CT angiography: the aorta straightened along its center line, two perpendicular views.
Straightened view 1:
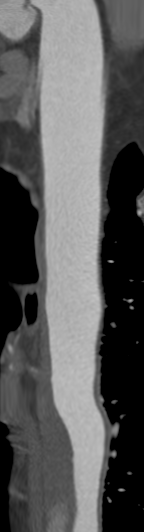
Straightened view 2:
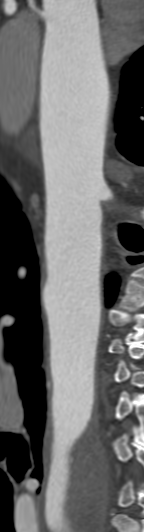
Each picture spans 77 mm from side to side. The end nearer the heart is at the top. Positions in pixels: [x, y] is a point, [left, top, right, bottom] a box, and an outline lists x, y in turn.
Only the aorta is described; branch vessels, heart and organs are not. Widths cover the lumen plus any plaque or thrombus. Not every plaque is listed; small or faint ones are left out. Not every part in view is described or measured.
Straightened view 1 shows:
[{"segment": "aorta from the ascending part to the descending thoracic part", "location": "[30, 0, 104, 531]", "finding": "not aneurysmal, dissected or narrowed", "size": "up to about 34 mm wide on this picture", "non-calcified plaque or thrombus": "[47, 359]; [60, 480]"}]
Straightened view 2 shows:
[{"segment": "aorta from the ascending part to the descending thoracic part", "location": "[39, 0, 111, 531]", "finding": "slightly wide in the ascending part (borderline), with no dissection or stenosis", "size": "up to about 36 mm wide on this picture", "non-calcified plaque or thrombus": "[49, 447]; [84, 487]"}]
Summary:
Borderline calibre of the ascending aorta. Non-calcified plaque or thrombus.